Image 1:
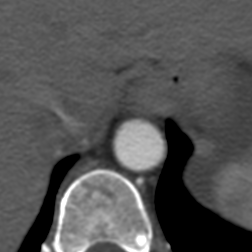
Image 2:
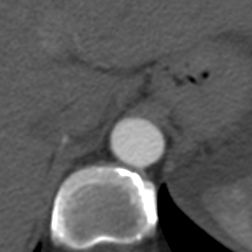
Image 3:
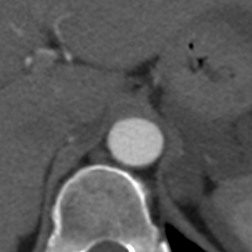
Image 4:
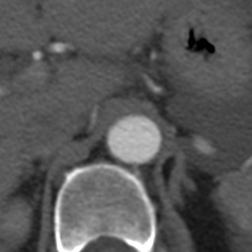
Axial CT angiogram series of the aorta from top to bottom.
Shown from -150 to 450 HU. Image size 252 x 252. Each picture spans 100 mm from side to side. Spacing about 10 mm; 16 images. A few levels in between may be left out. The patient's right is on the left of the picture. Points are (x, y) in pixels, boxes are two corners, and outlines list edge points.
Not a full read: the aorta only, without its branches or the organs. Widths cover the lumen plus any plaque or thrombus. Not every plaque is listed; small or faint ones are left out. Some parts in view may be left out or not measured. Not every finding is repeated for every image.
Image 1. Aorta outline (126, 123) (150, 124) (159, 133) (162, 155) (155, 164) (145, 169) (133, 169) (119, 160) (116, 138): normal, diameter about 19 mm.
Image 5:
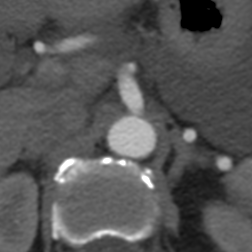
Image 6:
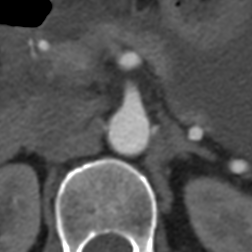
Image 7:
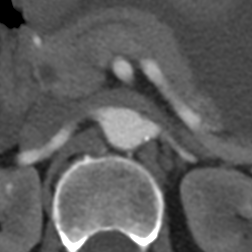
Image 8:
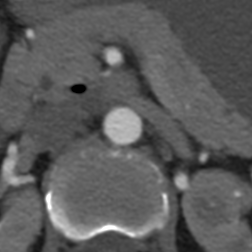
Image 8. Abdominal aorta outline (120, 107) (132, 111) (140, 121) (139, 136) (126, 144) (117, 144) (104, 130) (106, 116): normal, measuring 15 by 14 mm.
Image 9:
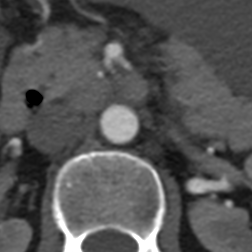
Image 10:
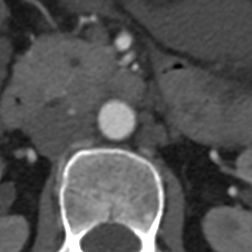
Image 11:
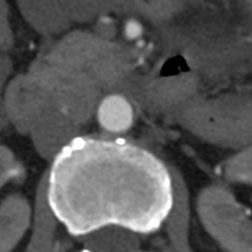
Image 10. Abdominal aorta outline (110, 102) (123, 102) (133, 114) (132, 128) (121, 137) (109, 137) (101, 128) (99, 113): unremarkable, 15 x 14 mm.
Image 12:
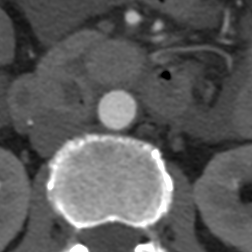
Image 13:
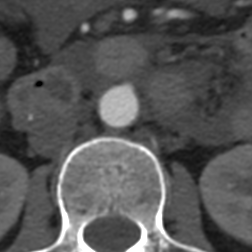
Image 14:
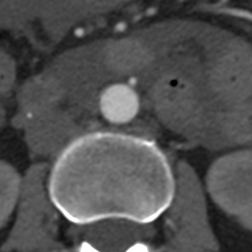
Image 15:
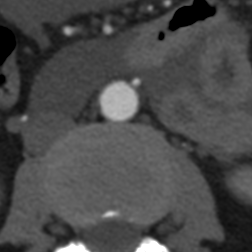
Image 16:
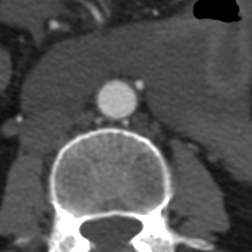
Image 16. Abdominal aorta outline (113, 82) (125, 84) (135, 96) (133, 108) (123, 117) (106, 115) (99, 106) (99, 92): normal, 15 x 14 mm.
Summary:
Normal aorta on these images.